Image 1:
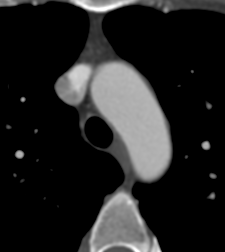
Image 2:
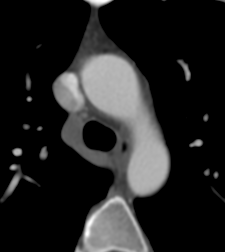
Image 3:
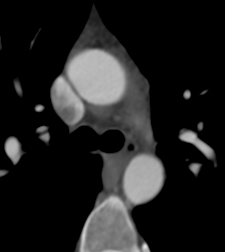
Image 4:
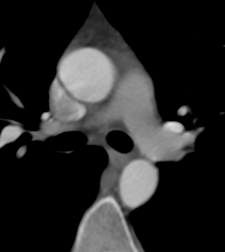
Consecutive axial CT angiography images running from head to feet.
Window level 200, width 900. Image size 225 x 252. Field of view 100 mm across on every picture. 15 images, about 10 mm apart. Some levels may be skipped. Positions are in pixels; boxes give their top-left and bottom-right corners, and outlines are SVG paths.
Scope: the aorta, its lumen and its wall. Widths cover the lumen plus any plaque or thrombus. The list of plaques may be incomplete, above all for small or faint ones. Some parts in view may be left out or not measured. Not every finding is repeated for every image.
Image 1. Aortic arch outline M111 63L125 66L141 80L161 114L167 135L168 157L165 165L154 176L144 177L138 171L121 133L94 99L92 83L98 73Z: unremarkable, seen along its length, about 22 mm in width.
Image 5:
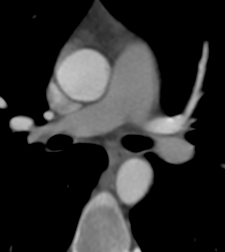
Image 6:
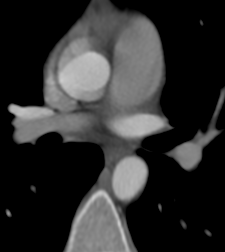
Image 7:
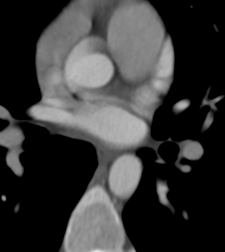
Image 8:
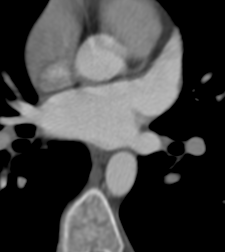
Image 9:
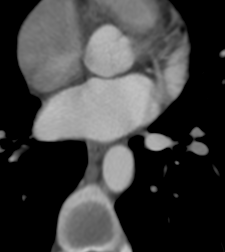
Image 5. Ascending aorta x1=58 y1=50 x2=106 y2=99: normal, 23 x 22 mm. Descending thoracic aorta x1=116 y1=158 x2=150 y2=203: normal, about 15 mm wide, cut at a slant.
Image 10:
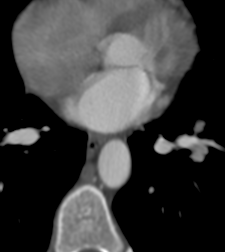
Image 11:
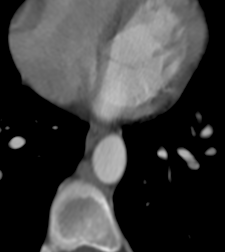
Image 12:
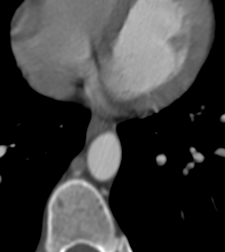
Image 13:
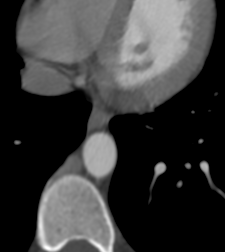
Image 11. Descending thoracic aorta x1=94 y1=136 x2=124 y2=182: normal, about 14 mm wide, cut at a slant.
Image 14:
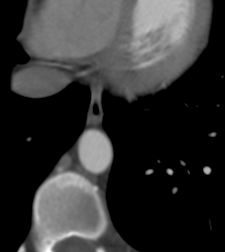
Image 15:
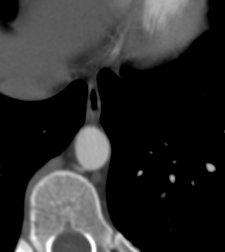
Image 14. Aorta x1=79 y1=130 x2=111 y2=171: normal, about 14 mm wide, cut at a slant.
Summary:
Normal aorta on these images.